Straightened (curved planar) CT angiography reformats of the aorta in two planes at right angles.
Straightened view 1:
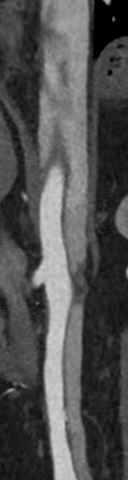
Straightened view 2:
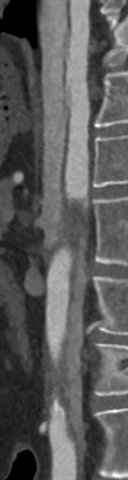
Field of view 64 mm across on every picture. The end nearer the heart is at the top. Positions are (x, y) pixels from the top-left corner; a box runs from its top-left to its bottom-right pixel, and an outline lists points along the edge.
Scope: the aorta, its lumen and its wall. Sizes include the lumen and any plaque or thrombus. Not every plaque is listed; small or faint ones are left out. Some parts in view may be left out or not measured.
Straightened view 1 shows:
Aorta from the descending thoracic part to the abdominal part outline (44, 0) (87, 0) (88, 9) (83, 227) (87, 293) (81, 307) (78, 375) (78, 414) (86, 454) (80, 472) (92, 475) (87, 479) (55, 479) (46, 420) (44, 363) (49, 320) (43, 311) (45, 284) (38, 274) (43, 255) (39, 206) (45, 169) (39, 142) (45, 87): dissected, with a true and a false lumen, up to about 24 mm wide on this picture. True lumen: (55, 274). False lumen: (68, 454); outline (44, 0) (87, 0) (85, 242) (75, 269) (65, 241) (71, 172) (58, 121) (52, 136) (46, 135) (45, 161) (40, 154) (46, 54) (59, 93) (59, 84) (69, 79) (67, 62) (55, 58) (51, 40) (60, 37) (49, 26) (52, 6) (42, 13); outline (74, 305) (81, 308) (79, 396) (77, 399) (85, 455) (84, 464) (80, 470) (76, 466) (79, 459) (73, 454) (73, 448) (76, 446) (72, 444) (74, 437) (78, 434) (70, 428) (68, 413) (65, 409) (69, 406) (65, 367) (69, 348) (66, 336) (71, 317) (75, 315). Non-calcified plaque or thrombus: (79, 287).
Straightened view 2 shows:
Aorta from the descending thoracic part to the abdominal part outline (42, 0) (90, 0) (88, 203) (82, 226) (87, 276) (80, 306) (77, 437) (86, 437) (76, 442) (83, 443) (75, 448) (81, 455) (76, 479) (52, 479) (45, 422) (51, 402) (45, 384) (51, 378) (43, 309) (47, 262) (40, 252) (47, 236) (38, 223) (45, 196): dissection, greatest width here about 24 mm. True lumen: (58, 297); (77, 155). False lumen: (54, 40); (76, 336). Non-calcified plaque or thrombus: (48, 254); (60, 382).
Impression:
Dissection of the descending thoracic aorta and abdominal aorta.